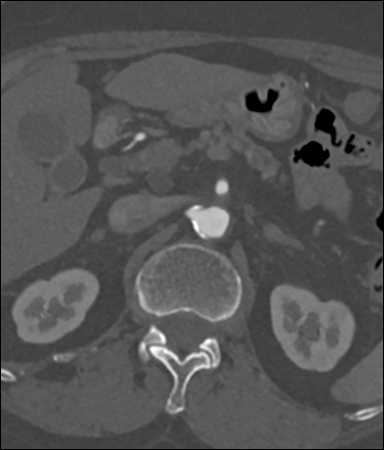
Transverse CT angiogram image through the abdomen.
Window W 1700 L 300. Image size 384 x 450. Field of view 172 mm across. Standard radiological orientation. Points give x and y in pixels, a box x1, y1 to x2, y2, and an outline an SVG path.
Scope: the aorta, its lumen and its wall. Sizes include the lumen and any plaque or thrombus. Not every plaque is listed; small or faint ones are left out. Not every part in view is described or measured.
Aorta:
Abdominal aorta x1=191 y1=206 x2=228 y2=240: no aneurysm, dissection or stenosis, measuring 18 by 16 mm. Patent lumen: near 690 HU. Calcified plaque: (x=196, y=207), along the right anterior wall; (x=196, y=227), on the right posterior side.
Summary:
No aneurysm, dissection or stenosis here. Atherosclerosis, with aortic wall calcification.